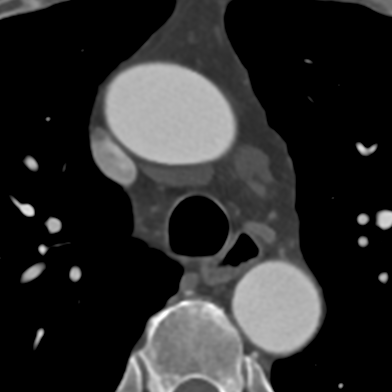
Transverse CT angiography image through the chest.
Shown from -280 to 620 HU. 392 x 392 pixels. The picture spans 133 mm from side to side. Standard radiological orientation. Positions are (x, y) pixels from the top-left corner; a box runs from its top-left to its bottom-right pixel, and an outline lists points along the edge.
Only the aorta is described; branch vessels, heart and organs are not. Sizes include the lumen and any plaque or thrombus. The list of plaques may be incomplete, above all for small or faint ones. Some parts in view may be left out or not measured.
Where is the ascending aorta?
(107, 64)-(233, 162).
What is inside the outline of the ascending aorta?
Patent lumen: near 360 HU.
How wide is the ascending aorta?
About 33 mm wide, cut at a slant.
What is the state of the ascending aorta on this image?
Not aneurysmal, dissected or narrowed.
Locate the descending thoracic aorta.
(234, 262)-(318, 352).
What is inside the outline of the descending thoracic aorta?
Patent lumen: about 350 HU.
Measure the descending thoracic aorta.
About 29 mm across.
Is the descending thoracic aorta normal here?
Single lumen, without aneurysm or stenosis.